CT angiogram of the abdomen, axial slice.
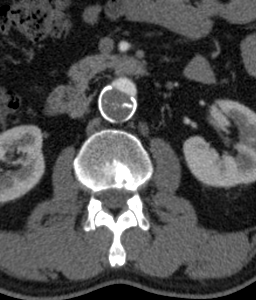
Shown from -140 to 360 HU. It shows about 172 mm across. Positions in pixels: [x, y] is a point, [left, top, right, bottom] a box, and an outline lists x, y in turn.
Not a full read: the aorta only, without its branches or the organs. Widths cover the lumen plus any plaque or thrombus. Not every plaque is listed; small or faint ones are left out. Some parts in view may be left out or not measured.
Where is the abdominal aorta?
[98, 78, 136, 121].
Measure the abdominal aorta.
Measuring 30 by 26 mm.
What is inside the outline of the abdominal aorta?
True lumen: outline [120, 78, 125, 78, 134, 86, 133, 96, 111, 85], on the left anterior side. Non-calcified wall material: [117, 112], on the posterior side. Calcified plaque: [109, 87], on the right anterior side; [133, 99], on the left side.
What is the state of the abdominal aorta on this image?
Dissection.